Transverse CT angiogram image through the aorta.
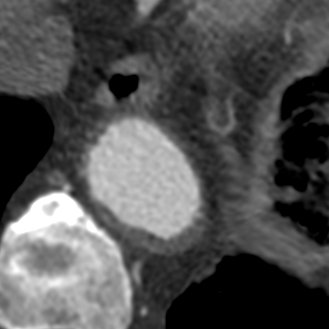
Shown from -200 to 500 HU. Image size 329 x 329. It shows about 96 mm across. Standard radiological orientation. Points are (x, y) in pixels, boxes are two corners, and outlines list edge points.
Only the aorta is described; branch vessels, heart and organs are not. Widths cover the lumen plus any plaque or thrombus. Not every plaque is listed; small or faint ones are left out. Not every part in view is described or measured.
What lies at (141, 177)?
Contrast-filled lumen of the aorta.
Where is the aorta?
(80, 113)-(208, 250).
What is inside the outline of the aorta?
Contrast-filled lumen: outline (122, 120) (143, 120) (153, 125) (178, 148) (197, 181) (199, 204) (195, 214) (180, 232) (167, 238) (125, 223) (92, 193) (87, 171) (92, 148) (111, 125), near 310 HU. Non-calcified wall material: outline (118, 113) (129, 117) (111, 124) (91, 148) (86, 167) (89, 182) (85, 183) (80, 171) (83, 141) (87, 134) (94, 133) (92, 128) (99, 120), along the right anterior wall; outline (202, 193) (206, 194) (208, 213) (201, 232) (190, 243) (171, 250) (152, 248) (116, 230) (94, 206) (98, 200) (125, 224) (139, 226) (166, 240) (180, 233) (198, 213), along the posterior wall.
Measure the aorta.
Short axis about 30 mm (oblique cut).
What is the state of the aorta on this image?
Single lumen, without dissection or stenosis; this cut does not show the true width.